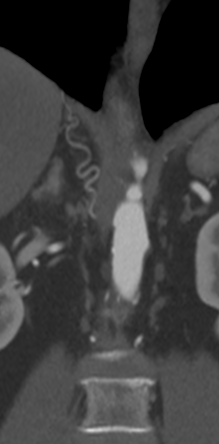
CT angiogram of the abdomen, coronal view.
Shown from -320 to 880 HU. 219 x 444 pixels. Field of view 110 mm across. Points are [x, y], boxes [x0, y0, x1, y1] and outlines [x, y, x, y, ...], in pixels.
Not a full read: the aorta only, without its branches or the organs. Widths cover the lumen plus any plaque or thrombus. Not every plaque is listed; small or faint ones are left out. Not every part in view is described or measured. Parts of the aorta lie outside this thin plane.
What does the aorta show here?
Abdominal aorta: [111, 204, 147, 295]
- finding: single lumen, without aneurysm or stenosis
- size: greatest width here about 16 mm